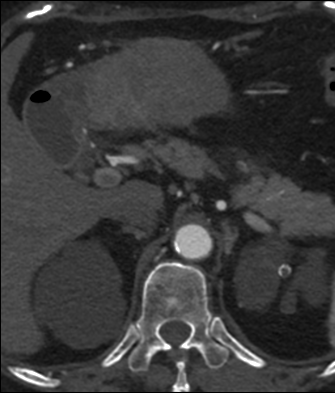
CT angiogram of the aorta, axial slice.
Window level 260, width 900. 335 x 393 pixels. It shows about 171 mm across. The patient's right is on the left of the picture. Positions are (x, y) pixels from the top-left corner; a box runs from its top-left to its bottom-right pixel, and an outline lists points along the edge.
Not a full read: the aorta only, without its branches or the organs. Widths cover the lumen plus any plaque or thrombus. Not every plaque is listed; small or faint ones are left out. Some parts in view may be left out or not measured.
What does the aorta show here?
Aorta (173, 224)-(211, 258): not aneurysmal, dissected or narrowed, diameter about 19 mm. Wall calcification: (177, 248), on the right side.